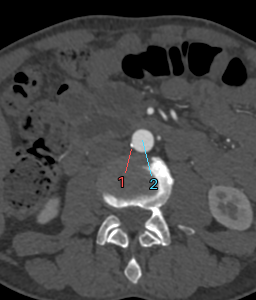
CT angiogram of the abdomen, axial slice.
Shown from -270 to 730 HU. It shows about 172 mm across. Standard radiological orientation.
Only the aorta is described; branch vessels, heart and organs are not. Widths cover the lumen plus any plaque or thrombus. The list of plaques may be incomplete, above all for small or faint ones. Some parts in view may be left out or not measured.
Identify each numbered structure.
1. Calcified plaque in the abdominal aorta.
2. Lumen of the abdominal aorta.
No aneurysm, dissection or stenosis here. Atherosclerosis, with aortic wall calcification.